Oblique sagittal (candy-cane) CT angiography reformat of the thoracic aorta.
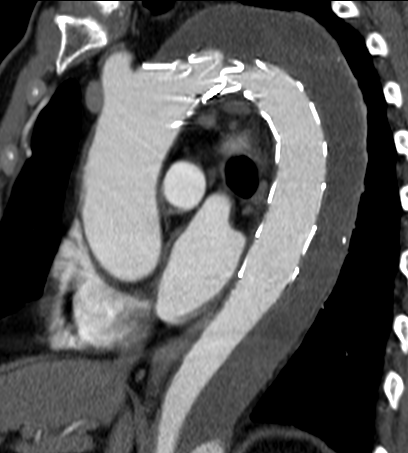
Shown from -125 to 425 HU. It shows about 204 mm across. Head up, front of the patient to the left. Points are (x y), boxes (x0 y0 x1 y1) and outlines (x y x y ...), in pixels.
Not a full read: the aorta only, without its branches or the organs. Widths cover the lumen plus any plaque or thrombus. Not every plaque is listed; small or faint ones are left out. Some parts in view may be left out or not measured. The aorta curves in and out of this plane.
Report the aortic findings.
Ascending aorta (80 62 179 218): borderline in width, below aneurysm size; no dissection or stenosis, greatest width here about 38 mm.
Aorta from the arch to the descending thoracic part outline (218 2 297 12 333 40 358 85 368 158 330 290 291 351 233 419 225 451 155 452 162 397 174 367 242 273 277 175 280 140 249 91 202 93 180 126 154 67 167 40): part of a dissection that this cut does not show well, up to about 47 mm wide on this picture. True lumen: outline (264 62 283 69 305 92 323 132 318 143 326 173 317 218 276 302 195 397 174 451 155 452 174 375 243 276 245 257 277 195 280 135 255 96 238 81 226 86 228 74 249 66 265 69), about 280 HU. False lumen: (214 448), about 230 HU. Non-calcified plaque or thrombus: (281 41), near 30 HU. A stent is in place; its struts show as bright spots around the lumen.